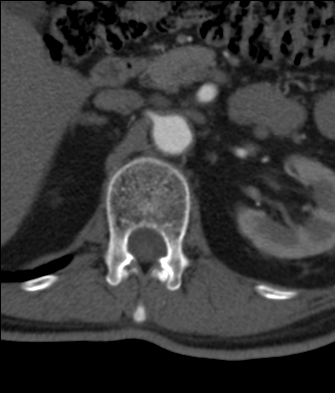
Transverse CT angiography image through the aorta.
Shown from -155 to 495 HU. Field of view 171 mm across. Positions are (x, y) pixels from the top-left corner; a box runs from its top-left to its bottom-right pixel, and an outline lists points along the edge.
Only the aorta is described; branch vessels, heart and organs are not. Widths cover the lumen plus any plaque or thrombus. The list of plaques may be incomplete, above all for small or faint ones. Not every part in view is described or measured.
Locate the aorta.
(152, 113)-(194, 154).
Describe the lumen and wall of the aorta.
Patent lumen: outline (158, 115) (160, 117) (177, 115) (184, 120) (190, 132) (190, 141) (180, 152) (164, 151) (156, 143) (153, 136) (153, 122), near 300 HU.
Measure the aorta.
Measuring 23 by 21 mm.
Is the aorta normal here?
Not aneurysmal, dissected or narrowed.